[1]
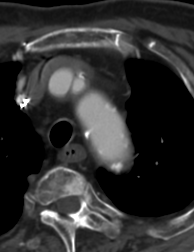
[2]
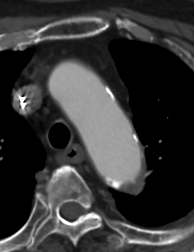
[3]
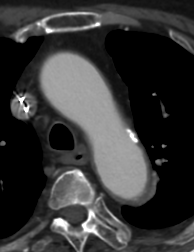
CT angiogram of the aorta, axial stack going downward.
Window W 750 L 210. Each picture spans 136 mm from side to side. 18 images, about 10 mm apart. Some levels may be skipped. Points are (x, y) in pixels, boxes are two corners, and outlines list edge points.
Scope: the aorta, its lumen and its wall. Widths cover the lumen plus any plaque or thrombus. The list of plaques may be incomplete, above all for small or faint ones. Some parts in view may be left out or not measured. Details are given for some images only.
Image 1. Aortic arch outline (89, 94) (96, 94) (117, 111) (117, 115) (123, 126) (124, 137) (129, 141) (129, 146) (119, 159) (123, 165) (121, 170) (114, 169) (112, 167) (112, 162) (104, 158) (98, 152) (93, 143) (85, 138) (87, 127) (80, 116) (79, 104): single lumen, without aneurysm or stenosis, seen along its length, about 25 mm in width. Wall calcification: (86, 134).
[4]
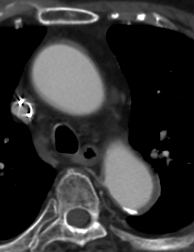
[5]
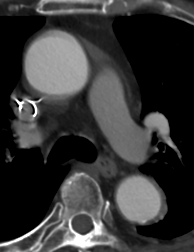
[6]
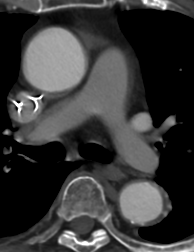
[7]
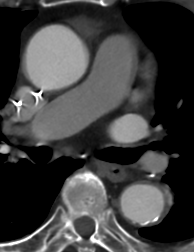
Image 7. Proximal ascending aorta (26, 25)-(85, 88): mild dilatation, diameter about 44 mm. Descending thoracic aorta (122, 185)-(162, 225): not aneurysmal, dissected or narrowed, about 30 mm across. Wall calcification: (155, 219), on the left posterior side.
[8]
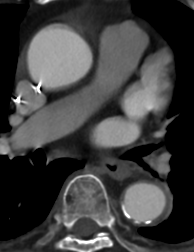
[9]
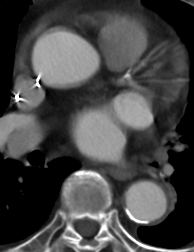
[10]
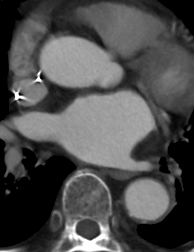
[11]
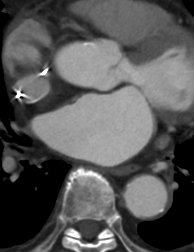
Image 9. Proximal ascending aorta (33, 32)-(98, 83): borderline in width, below aneurysm size; no dissection or stenosis, short axis about 36 mm (oblique cut). Descending thoracic aorta (126, 182)-(165, 223): not aneurysmal, dissected or narrowed, diameter about 29 mm. Wall calcification: (131, 217), along the right posterior wall.
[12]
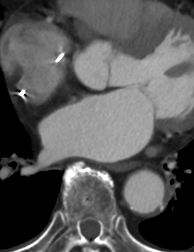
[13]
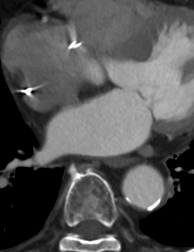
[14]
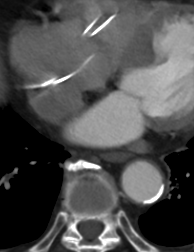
Image 14. Descending thoracic aorta (124, 162)-(161, 204): single lumen, without aneurysm or stenosis, measuring 30 by 26 mm. Wall calcification: (155, 198), along the left posterior wall.
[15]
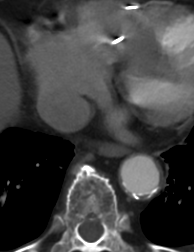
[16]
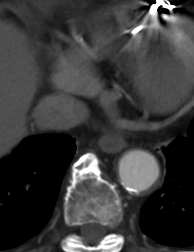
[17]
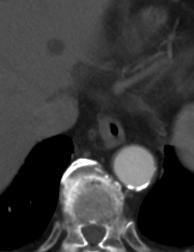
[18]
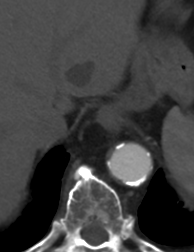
Image 16. Aorta (120, 151)-(157, 192): not aneurysmal, dissected or narrowed, measuring 30 by 27 mm. Wall calcification: (130, 189), along the posterior wall.
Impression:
Mild dilatation of the ascending aorta, aortic arch and descending thoracic aorta, seen from images 3 to 18. No dissection or stenosis on these images. Atherosclerosis, with calcified and non-calcified wall material.